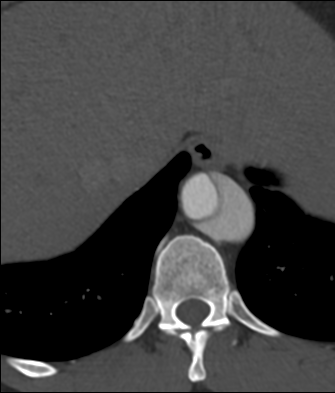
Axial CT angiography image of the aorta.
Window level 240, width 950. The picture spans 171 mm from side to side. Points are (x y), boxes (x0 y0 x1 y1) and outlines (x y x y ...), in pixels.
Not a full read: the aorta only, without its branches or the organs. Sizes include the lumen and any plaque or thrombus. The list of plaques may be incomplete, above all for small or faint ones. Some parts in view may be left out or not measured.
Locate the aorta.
(182 174 252 239).
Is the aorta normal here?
Dissection, with two lumens.
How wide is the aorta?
Short axis about 29 mm (oblique cut).
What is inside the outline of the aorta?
True lumen: outline (197 174 206 174 209 177 219 198 219 205 212 214 203 214 201 218 192 218 186 214 183 208 182 190 186 182), along the right anterior wall, near 400 HU. False lumen: outline (219 176 232 181 243 192 251 205 252 227 240 239 214 239 197 226 219 215 220 198 223 196 220 194 217 181), along the left posterior wall, about 300 HU.